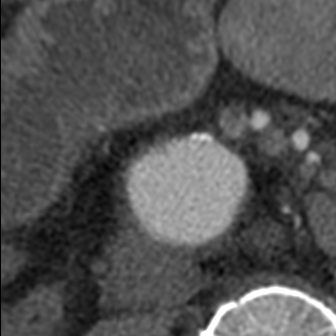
Transverse CT angiography image through the abdomen.
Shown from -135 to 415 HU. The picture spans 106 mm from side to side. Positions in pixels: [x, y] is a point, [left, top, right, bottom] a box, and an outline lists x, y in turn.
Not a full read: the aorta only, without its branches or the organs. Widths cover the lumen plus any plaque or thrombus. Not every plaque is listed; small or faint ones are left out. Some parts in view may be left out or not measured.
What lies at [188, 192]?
Lumen of the abdominal aorta.
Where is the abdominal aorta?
[130, 131, 248, 246].
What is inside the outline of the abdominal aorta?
Lumen: near 210 HU. Non-calcified plaque or thrombus: [160, 143], on the right anterior side; [183, 134], on the anterior side; [239, 211], on the left posterior side. Calcified plaque: [203, 137], on the anterior side.
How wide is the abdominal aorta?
Measuring 37 by 37 mm.
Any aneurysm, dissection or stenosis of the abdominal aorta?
Aneurysm.